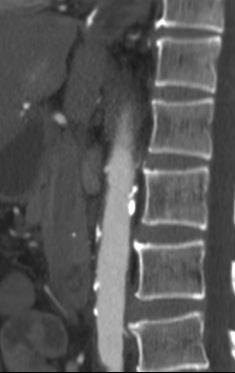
Sagittal CT angiogram reformat of the abdominal aorta.
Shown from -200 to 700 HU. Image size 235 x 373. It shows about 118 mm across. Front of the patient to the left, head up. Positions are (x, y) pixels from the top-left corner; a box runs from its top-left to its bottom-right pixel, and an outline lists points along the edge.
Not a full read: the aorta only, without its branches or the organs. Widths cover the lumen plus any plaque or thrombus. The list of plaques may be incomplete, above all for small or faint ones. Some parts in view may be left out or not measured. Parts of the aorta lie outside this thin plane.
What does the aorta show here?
Abdominal aorta: outline (121, 133) (127, 133) (132, 179) (137, 183) (132, 194) (136, 205) (128, 222) (121, 366) (120, 371) (109, 371) (98, 349) (93, 312) (101, 247) (94, 239) (109, 189) (105, 168)
- finding: not aneurysmal, dissected or narrowed
- size: up to about 16 mm wide on this picture
- calcified plaque: (96, 285); (96, 312); (98, 233); (131, 208)